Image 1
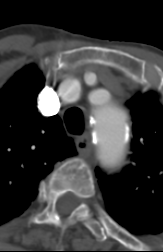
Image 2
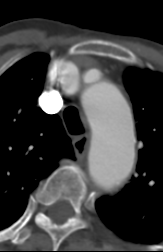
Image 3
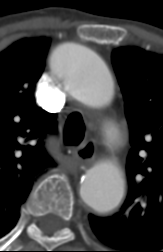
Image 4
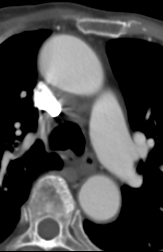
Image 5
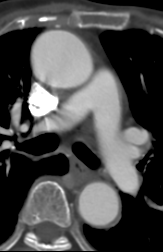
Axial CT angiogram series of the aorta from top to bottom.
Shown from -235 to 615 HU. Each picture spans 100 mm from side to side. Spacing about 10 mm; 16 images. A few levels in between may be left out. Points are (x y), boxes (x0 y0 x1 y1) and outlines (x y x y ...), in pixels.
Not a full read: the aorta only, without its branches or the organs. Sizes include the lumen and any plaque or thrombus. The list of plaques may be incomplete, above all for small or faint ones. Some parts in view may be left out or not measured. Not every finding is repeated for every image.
Image 2. Aortic arch outline (92 74 96 74 100 82 112 85 126 102 132 123 132 133 135 138 130 170 122 179 110 187 105 187 98 183 90 171 90 151 93 131 83 104 83 94 90 86 88 78): single lumen, without aneurysm or stenosis, seen along its length, about 26 mm in width.
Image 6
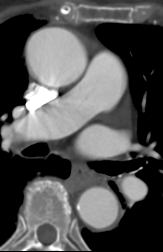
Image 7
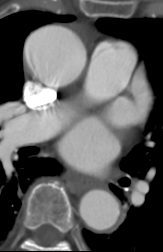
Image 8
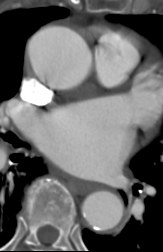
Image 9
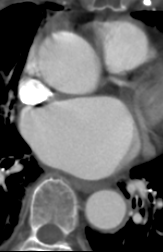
Image 6. Ascending aorta outline (45 29 62 29 69 32 82 48 85 58 84 68 76 78 66 84 56 84 48 79 41 80 34 72 28 60 28 42 34 34): borderline calibre; not dissected or narrowed, 38 x 33 mm. Descending thoracic aorta outline (95 188 114 192 122 205 122 214 119 222 114 227 106 230 97 230 88 226 76 209 76 204 80 201 81 196 86 191): no aneurysm, dissection or stenosis, 28 x 26 mm. Contrast-filled lumen: (98 207). Non-calcified wall material: (119 216), on the left posterior side. Wall calcification: (78 207), along the right wall.
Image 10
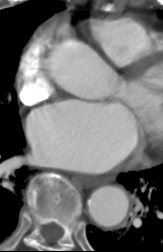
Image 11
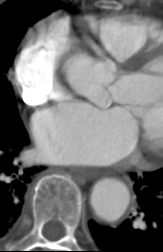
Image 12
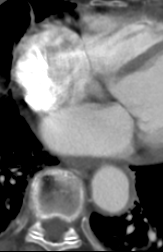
Image 10. Descending thoracic aorta outline (106 187 119 189 127 198 126 212 117 224 101 224 94 218 87 207 87 201 92 195 99 189): single lumen, without aneurysm or stenosis, 25 x 24 mm. Wall calcification: (90 201), along the right wall.
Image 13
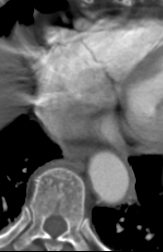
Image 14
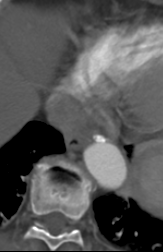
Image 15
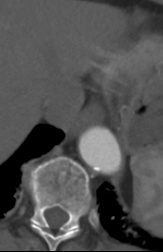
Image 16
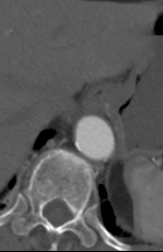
Image 13. Aorta outline (99 154 120 157 134 171 134 189 120 203 106 204 100 202 88 188 87 175 93 159): wider than usual, 32 x 30 mm. Contrast-filled lumen: (109 176). Non-calcified wall material: (90 185), on the right posterior side; (131 182), on the left side.
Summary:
Mild dilatation of the aorta, seen on image 13. Borderline calibre of the ascending aorta, seen from images 5 to 9. No dissection or stenosis on these images. Atherosclerosis, with calcified plaque and non-calcified plaque or thrombus.